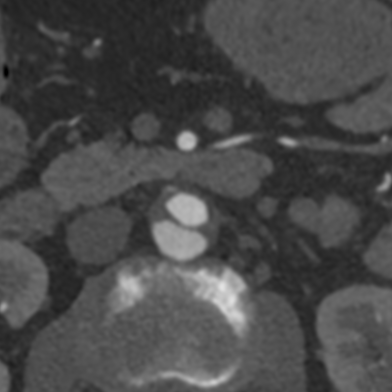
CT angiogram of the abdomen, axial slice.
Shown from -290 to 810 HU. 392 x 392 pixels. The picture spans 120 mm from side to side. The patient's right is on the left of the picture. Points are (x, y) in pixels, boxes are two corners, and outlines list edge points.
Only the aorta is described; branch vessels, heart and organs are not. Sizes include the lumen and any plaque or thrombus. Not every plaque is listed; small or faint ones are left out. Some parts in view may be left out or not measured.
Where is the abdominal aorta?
(150, 186)-(217, 262).
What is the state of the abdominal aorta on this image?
Dissection.
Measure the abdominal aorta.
About 22 mm across.
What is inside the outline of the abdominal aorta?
True lumen: outline (175, 193) (189, 193) (201, 199) (206, 206) (206, 222) (192, 228) (173, 218) (166, 209) (166, 201), on the anterior side, about 480 HU. False lumen: (178, 239), around most of the circumference, near 390 HU.